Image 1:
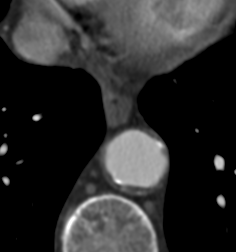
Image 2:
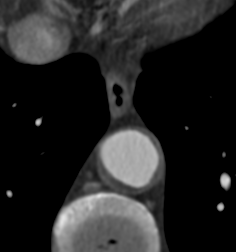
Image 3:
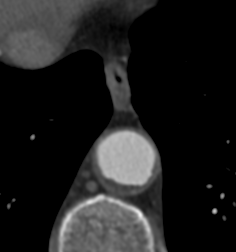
Axial CT angiogram series of the aorta from top to bottom.
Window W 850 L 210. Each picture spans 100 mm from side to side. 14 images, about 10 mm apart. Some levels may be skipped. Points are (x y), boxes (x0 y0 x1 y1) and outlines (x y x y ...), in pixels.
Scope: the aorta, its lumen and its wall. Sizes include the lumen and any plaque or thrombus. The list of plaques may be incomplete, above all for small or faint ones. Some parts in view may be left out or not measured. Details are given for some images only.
Image 3. Descending aorta (96 132 159 195): not aneurysmal, dissected or narrowed, measuring 28 by 27 mm. Lumen: (126 157). Non-calcified plaque or thrombus: (121 189), along the posterior wall.
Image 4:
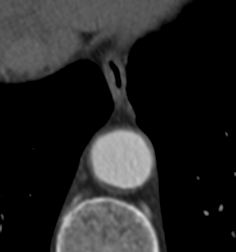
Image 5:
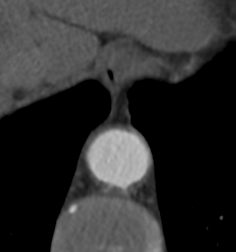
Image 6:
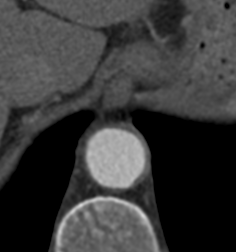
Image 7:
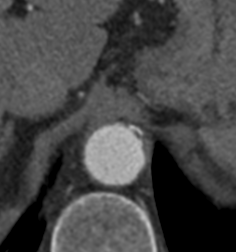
Image 7. Aorta (86 125 144 183): no aneurysm, dissection or stenosis, diameter about 26 mm.
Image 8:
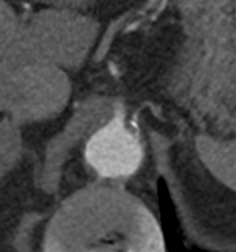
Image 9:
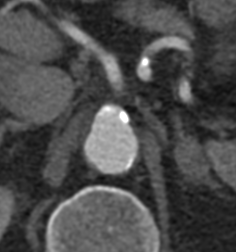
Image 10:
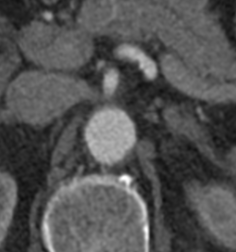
Image 9. Aorta (86 103 136 172): no aneurysm, dissection or stenosis, about 21 mm wide, cut at a slant. Lumen: (108 145). Calcified plaque: (123 116), along the anterior wall; (128 165), along the left posterior wall.
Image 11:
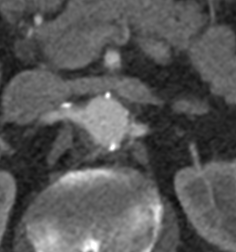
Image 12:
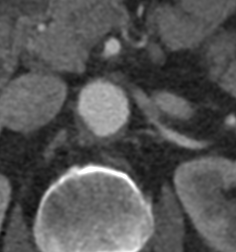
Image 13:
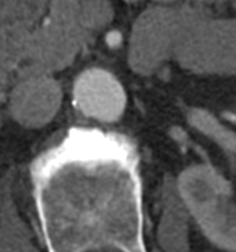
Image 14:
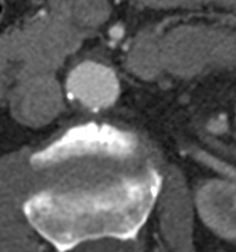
Image 11. Aorta (80 94 134 153): no aneurysm, dissection or stenosis, measuring 25 by 23 mm. Lumen: (103 120). Non-calcified plaque or thrombus: (88 139), on the right posterior side; (124 140), on the left posterior side. Calcified plaque: (107 95), along the anterior wall; (112 147), on the posterior side.
Summary:
No aneurysm, dissection or stenosis on these images. Atherosclerosis, with calcified plaque and non-calcified plaque or thrombus.